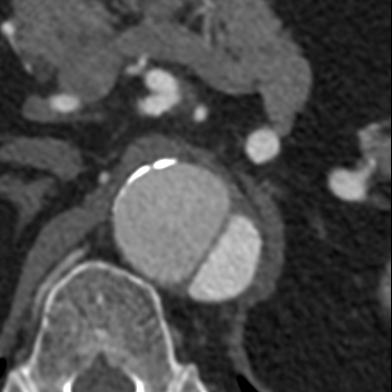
Axial CT angiogram image of the aorta.
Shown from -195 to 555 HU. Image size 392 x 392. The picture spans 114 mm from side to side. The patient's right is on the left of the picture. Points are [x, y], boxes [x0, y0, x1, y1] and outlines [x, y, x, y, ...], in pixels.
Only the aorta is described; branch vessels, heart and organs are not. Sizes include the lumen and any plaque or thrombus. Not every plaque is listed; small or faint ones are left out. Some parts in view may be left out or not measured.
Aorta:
Aorta [112, 155, 260, 301]: dissection, with two lumens, measuring 48 by 37 mm. True lumen: outline [238, 214, 253, 222, 260, 238, 251, 282, 228, 299, 195, 299, 188, 286, 225, 234, 229, 215], on the left posterior side, about 330 HU. False lumen: outline [182, 162, 207, 169, 224, 184, 224, 220, 219, 237, 213, 237, 210, 243, 213, 249, 206, 251, 179, 281, 161, 283, 126, 257, 114, 236, 113, 217, 119, 209, 119, 199, 127, 197, 128, 188, 140, 178], along the right anterior wall, near 230 HU. Non-calcified wall material: outline [187, 276, 191, 277, 187, 297, 163, 287, 166, 282, 179, 282], on the posterior side; outline [231, 184, 246, 197, 253, 216, 229, 213], on the left anterior side. Wall calcification: [162, 163], on the right anterior side.
Impression:
Dissection of the aorta. Aortic wall calcification.